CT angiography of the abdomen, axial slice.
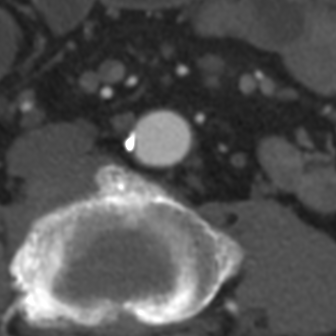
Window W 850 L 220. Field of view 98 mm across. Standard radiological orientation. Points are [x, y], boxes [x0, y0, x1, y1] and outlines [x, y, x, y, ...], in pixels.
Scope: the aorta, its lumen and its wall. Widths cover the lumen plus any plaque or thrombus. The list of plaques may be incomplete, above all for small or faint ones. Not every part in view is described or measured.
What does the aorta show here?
[{"segment": "abdominal aorta", "location": "[128, 111, 189, 165]", "finding": "single lumen, without aneurysm or stenosis", "size": "measuring 18 by 16 mm", "contrast-filled lumen": "about 340 HU", "calcified plaque": "[129, 144], on the right side"}]